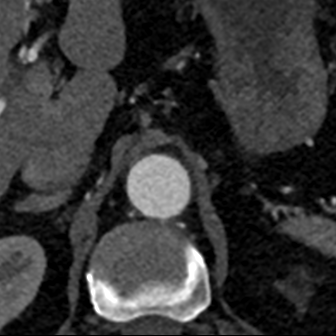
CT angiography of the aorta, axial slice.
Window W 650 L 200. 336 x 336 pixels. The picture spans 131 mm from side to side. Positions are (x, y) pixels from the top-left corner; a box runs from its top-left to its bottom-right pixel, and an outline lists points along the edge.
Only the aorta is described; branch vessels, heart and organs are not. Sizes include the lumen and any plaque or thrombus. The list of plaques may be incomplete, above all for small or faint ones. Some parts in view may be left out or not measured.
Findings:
Aorta (128, 155)-(188, 216): single lumen, without aneurysm or stenosis, about 24 mm across.
Conclusion:
No aneurysm, dissection or stenosis here.